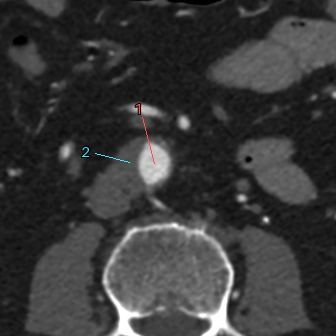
CT angiogram of the abdomen, axial slice.
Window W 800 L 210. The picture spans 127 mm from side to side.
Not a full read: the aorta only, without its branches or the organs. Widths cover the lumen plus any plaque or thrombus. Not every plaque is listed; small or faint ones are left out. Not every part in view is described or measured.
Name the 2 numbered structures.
1. Contrast-filled lumen of the abdominal aorta.
2. Wall thickening in the abdominal aorta.
Non-enhancing wall thickening of the abdominal aorta.